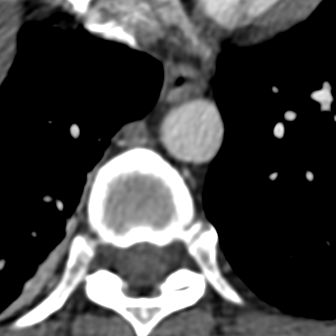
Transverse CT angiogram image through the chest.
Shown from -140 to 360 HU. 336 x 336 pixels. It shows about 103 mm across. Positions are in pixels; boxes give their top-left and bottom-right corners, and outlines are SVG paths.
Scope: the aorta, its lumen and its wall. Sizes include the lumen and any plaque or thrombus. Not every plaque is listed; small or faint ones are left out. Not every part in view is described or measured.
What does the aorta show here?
Descending aorta outline M192 99L208 102L221 122L219 146L207 160H181L161 140L165 118Z: unremarkable, diameter about 19 mm. Contrast-filled lumen: near 210 HU.